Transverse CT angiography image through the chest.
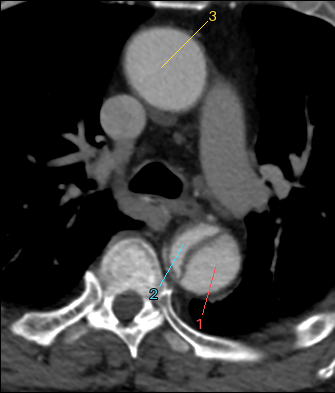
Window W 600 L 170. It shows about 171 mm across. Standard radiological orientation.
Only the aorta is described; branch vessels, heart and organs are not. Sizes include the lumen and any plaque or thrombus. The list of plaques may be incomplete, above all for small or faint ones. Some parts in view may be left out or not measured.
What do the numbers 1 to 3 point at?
1. False lumen of the descending thoracic aorta.
2. True lumen of the descending thoracic aorta.
3. Patent lumen of the ascending aorta.
Mild dilatation of the ascending aorta. Dissection of the descending thoracic aorta. The ascending aorta is spared here and on the rest of the scan: Stanford type B.